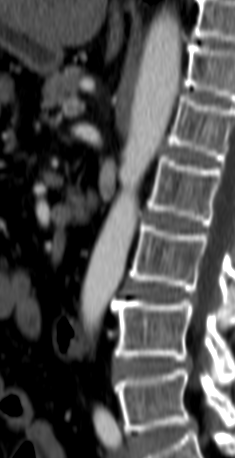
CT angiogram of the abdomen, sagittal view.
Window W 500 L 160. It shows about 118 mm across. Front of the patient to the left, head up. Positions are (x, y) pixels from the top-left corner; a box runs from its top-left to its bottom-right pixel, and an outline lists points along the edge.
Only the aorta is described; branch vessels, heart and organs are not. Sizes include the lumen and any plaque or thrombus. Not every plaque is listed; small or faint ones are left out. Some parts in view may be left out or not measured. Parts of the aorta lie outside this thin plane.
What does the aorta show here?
Aorta from the descending thoracic part to the abdominal part: outline (160, 20) (170, 20) (170, 24) (176, 25) (177, 28) (176, 89) (156, 147) (133, 188) (126, 188) (121, 177) (121, 169) (126, 159) (125, 153) (130, 140) (136, 89) (147, 42) (152, 29)
- finding: no aneurysm, dissection or stenosis
- size: up to about 19 mm wide on this picture
Abdominal aorta: outline (125, 190) (132, 191) (134, 225) (122, 271) (111, 295) (106, 297) (108, 299) (96, 321) (94, 324) (88, 324) (83, 310) (83, 296) (90, 264) (111, 212)
- finding: single lumen, without aneurysm or stenosis
- size: up to about 16 mm wide on this picture